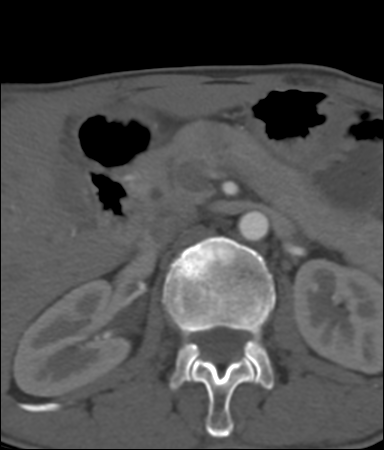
Axial CT angiogram image of the abdomen.
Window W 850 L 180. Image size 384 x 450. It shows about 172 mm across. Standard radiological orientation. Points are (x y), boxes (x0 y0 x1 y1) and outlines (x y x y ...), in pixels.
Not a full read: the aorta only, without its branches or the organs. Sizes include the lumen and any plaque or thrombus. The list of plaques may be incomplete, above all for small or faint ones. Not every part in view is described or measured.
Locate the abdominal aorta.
Outline (248 213 260 213 266 219 266 231 257 239 249 239 240 228 240 222).
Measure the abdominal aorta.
12 x 12 mm.
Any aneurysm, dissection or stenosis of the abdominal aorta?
No aneurysm, dissection or stenosis.
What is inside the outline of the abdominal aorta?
Lumen: near 310 HU.